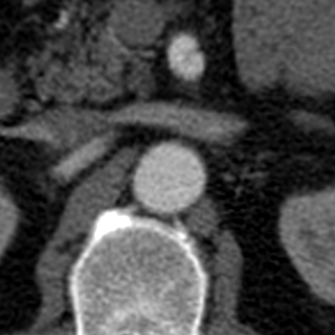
Axial CT angiography image of the aorta.
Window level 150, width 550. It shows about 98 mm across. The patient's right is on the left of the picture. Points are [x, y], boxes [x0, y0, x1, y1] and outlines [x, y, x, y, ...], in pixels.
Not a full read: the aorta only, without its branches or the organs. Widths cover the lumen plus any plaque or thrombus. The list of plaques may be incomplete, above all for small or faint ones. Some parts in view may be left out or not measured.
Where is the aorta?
Outline [161, 145, 185, 149, 202, 169, 202, 189, 180, 208, 154, 210, 136, 192, 138, 168].
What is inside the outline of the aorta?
Patent lumen: near 240 HU.
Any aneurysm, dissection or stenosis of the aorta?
No aneurysm, dissection or stenosis.
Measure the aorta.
Measuring 20 by 19 mm.